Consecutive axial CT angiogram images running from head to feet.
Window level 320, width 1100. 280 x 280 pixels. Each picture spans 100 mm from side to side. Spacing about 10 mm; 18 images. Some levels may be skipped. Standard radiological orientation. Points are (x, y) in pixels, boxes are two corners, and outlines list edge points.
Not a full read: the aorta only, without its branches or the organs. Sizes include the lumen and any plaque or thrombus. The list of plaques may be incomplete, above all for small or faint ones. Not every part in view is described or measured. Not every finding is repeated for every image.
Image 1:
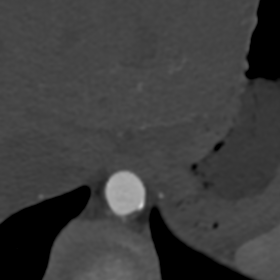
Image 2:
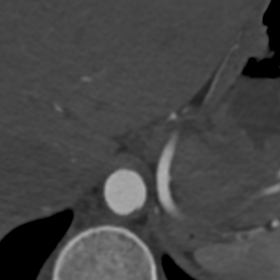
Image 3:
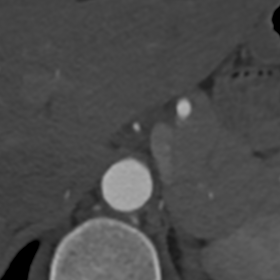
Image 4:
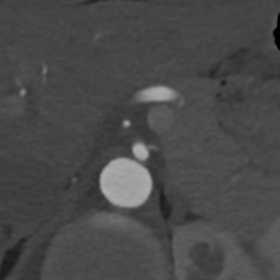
Image 4. Aorta (102, 161)-(149, 205): single lumen, without aneurysm or stenosis, 18 x 16 mm.
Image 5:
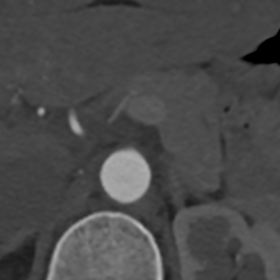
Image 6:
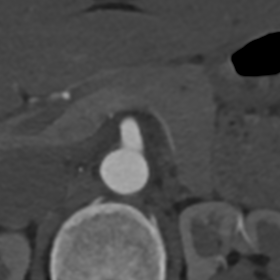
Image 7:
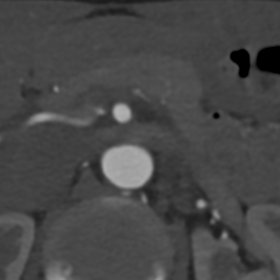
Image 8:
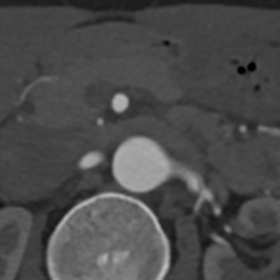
Image 5. Abdominal aorta (103, 151)-(147, 199): no aneurysm, dissection or stenosis, about 17 mm across.
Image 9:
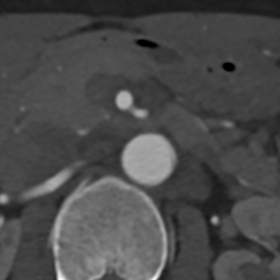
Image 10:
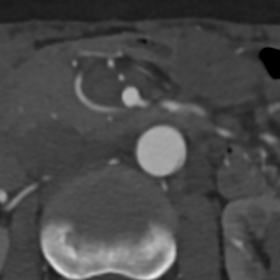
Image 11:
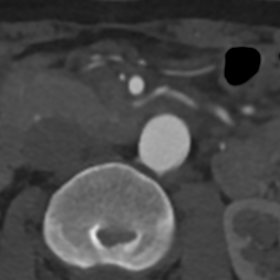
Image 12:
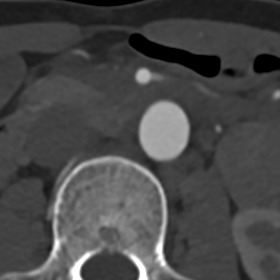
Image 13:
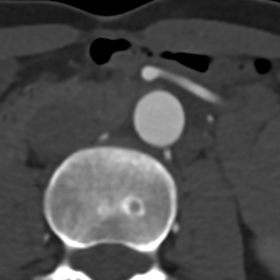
Image 10. Abdominal aorta (139, 129)-(183, 173): single lumen, without aneurysm or stenosis, measuring 17 by 16 mm.
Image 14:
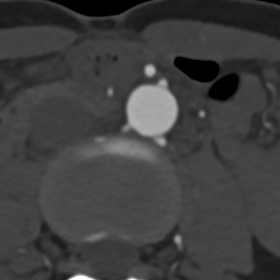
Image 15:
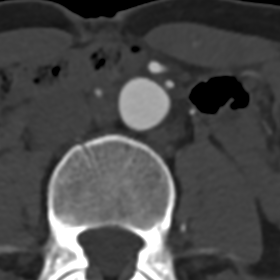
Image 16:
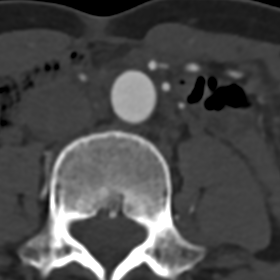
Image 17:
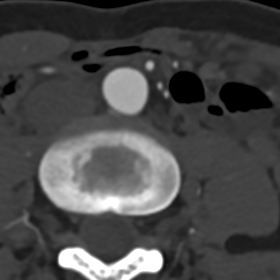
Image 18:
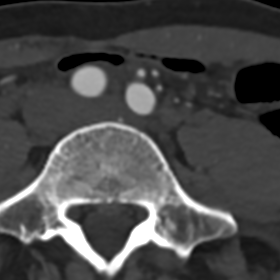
Image 18. Left iliac artery (133, 91): no dissection or stenosis seen.
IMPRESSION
No aneurysm, dissection or stenosis on these images. Atherosclerosis, with aortic wall calcification.